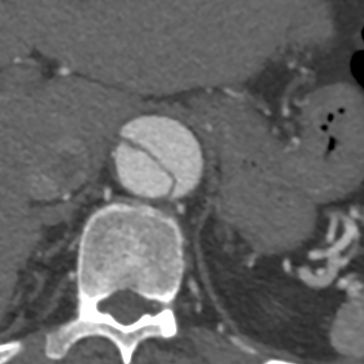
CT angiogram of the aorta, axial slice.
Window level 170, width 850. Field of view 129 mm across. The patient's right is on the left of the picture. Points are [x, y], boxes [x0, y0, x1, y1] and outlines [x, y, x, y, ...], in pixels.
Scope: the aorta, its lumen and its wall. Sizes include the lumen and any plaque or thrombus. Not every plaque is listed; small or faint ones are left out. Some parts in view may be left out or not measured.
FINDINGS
Aorta outline [145, 116, 177, 122, 198, 145, 200, 171, 196, 183, 182, 195, 139, 195, 121, 182, 116, 162, 121, 130, 129, 122]: dissection, diameter about 30 mm. True lumen: [139, 170], along the right posterior wall, about 350 HU. False lumen: [168, 181], on the posterior side; [173, 146], on the left anterior side.
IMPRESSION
Dissection of the aorta.